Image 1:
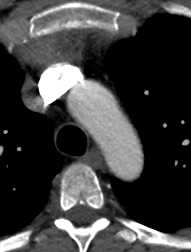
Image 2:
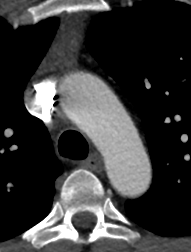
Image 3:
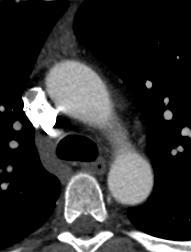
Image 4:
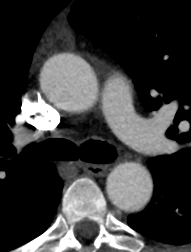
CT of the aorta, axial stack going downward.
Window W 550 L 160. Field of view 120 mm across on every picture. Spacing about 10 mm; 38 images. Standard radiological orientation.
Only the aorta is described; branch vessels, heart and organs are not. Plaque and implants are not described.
Images 1 to 4: ascending aorta, aortic arch and descending aorta.
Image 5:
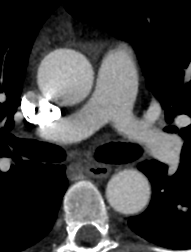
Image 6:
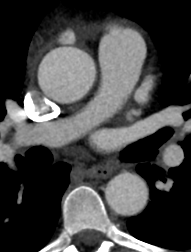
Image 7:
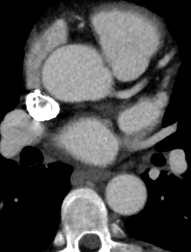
Images 5 to 7: ascending aorta and descending aorta.
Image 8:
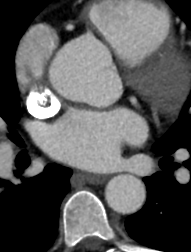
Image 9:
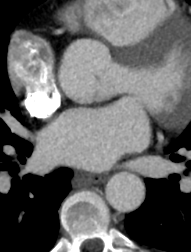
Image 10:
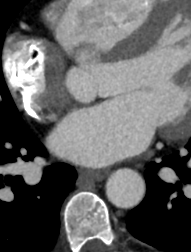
Images 8-10 pass through the proximal ascending aorta and descending aorta.
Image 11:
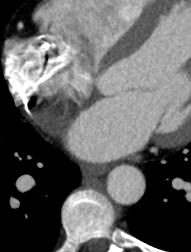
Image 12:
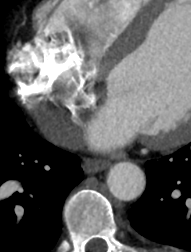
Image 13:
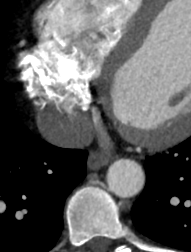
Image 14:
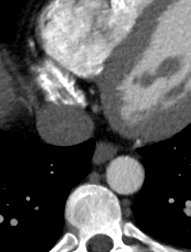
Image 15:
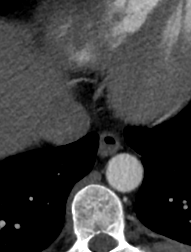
Images 11-15 pass through the descending aorta.
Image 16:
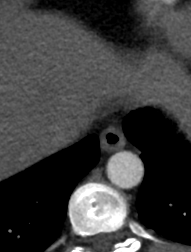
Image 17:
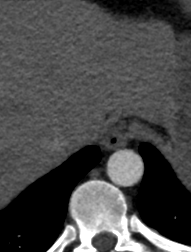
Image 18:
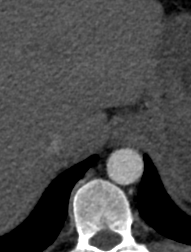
Images 16-18 pass through the descending aorta.
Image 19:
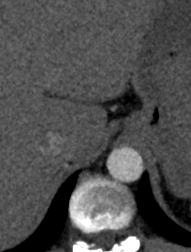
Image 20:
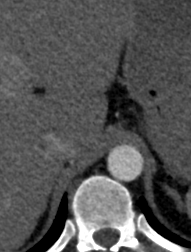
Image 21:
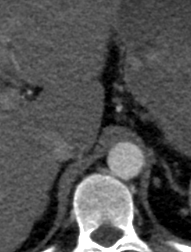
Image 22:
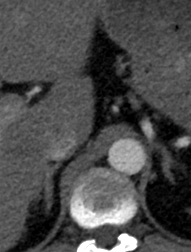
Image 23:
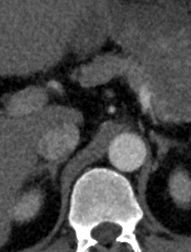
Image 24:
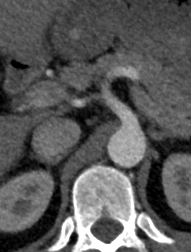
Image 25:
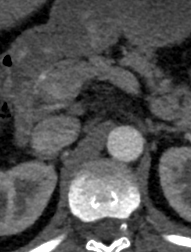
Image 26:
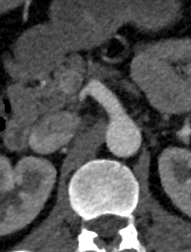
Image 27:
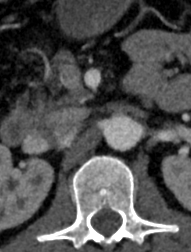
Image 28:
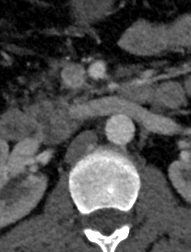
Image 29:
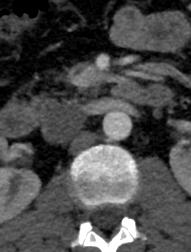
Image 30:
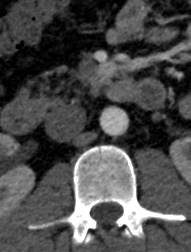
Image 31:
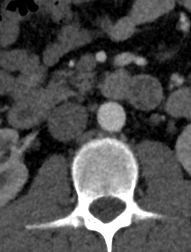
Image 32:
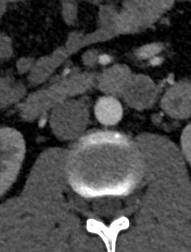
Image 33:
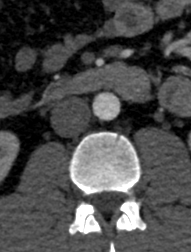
Images 31-33 pass through the abdominal aorta.
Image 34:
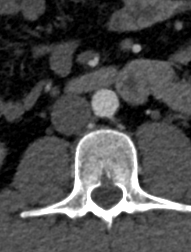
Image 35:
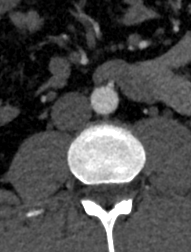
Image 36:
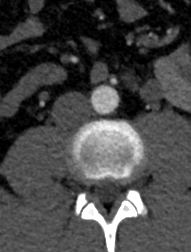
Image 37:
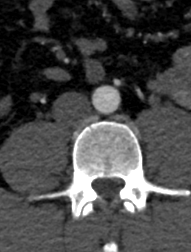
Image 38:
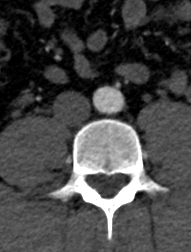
Images 34-38 pass through the abdominal aorta and aortic bifurcation.
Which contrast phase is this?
This is an arterial-phase CT angiogram. The aortic blood measures about 250 HU.
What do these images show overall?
Normal aorta; the patient is younger than 30.